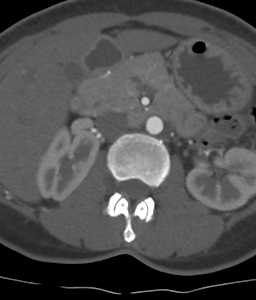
Axial CT angiogram image of the abdomen.
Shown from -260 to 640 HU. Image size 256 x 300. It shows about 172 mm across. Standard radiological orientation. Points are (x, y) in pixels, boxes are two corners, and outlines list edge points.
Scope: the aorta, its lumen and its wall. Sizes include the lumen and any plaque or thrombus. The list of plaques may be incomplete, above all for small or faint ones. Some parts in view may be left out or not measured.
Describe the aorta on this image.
Abdominal aorta (148, 118)-(161, 132): unremarkable, about 10 mm across.